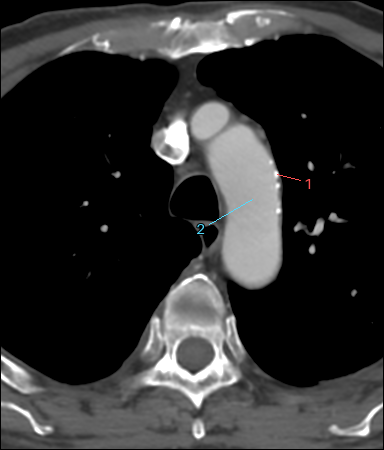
CT angiography of the upper chest, axial slice.
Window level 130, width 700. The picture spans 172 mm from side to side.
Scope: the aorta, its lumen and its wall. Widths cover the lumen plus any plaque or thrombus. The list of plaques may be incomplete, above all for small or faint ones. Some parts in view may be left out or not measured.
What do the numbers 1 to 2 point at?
1. Wall calcification in the aortic arch.
2. Lumen of the aortic arch.
No aneurysm, dissection or stenosis here. Atherosclerosis, with calcified plaque.